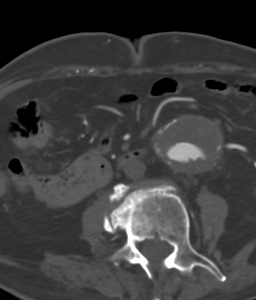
CT angiogram of the abdomen, axial slice.
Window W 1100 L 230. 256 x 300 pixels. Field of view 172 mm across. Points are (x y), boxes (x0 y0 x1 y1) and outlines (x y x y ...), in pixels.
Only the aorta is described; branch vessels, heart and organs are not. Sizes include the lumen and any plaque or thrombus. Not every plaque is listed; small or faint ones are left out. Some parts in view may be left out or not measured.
Aorta:
Abdominal aorta outline (185 114 201 116 209 121 223 140 223 145 213 165 201 174 193 176 177 174 169 169 155 147 156 134 161 128 177 116): aneurysm, 44 x 42 mm. Lumen: outline (178 143 191 144 197 148 202 155 197 156 195 159 188 157 187 160 178 160 169 157 168 152), on the right posterior side. Non-calcified wall material: (196 131), near 30 HU.
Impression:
Aneurysm of the abdominal aorta. Non-calcified plaque or thrombus.